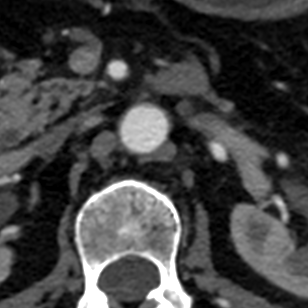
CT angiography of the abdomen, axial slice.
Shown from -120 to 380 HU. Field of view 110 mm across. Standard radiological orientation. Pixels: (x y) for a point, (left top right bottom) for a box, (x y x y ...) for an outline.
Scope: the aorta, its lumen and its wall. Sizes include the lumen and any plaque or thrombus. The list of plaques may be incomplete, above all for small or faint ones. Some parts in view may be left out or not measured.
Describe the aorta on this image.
Abdominal aorta outline (133 108 156 108 167 123 165 138 151 151 132 150 122 140 122 123): single lumen, without aneurysm or stenosis, 17 x 16 mm.